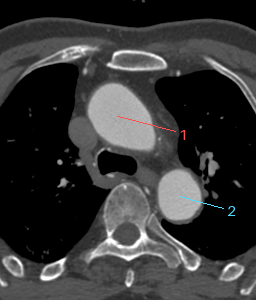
CT angiography of the chest, axial slice.
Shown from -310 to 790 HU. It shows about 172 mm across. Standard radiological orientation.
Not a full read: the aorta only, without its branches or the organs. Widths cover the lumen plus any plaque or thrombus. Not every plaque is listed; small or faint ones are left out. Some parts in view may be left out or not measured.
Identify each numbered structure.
1. Contrast-filled lumen of the ascending aorta.
2. Contrast-filled lumen of the descending thoracic aorta.
No dissection or stenosis here.